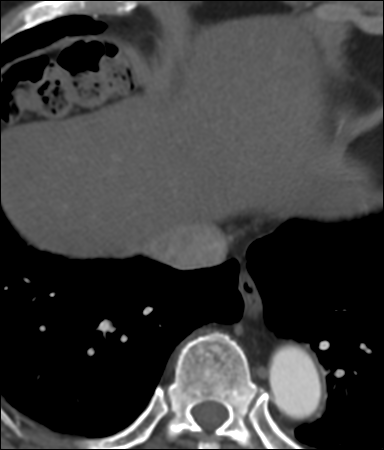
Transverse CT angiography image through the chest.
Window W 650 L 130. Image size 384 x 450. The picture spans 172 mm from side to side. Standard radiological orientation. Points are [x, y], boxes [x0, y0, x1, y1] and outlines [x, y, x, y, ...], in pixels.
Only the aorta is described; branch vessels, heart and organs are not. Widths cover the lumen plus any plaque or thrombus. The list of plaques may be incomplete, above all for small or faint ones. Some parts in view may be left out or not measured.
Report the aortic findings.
Descending thoracic aorta [272, 348, 318, 414]: no aneurysm, dissection or stenosis, short axis about 21 mm (oblique cut). Patent lumen: near 290 HU.